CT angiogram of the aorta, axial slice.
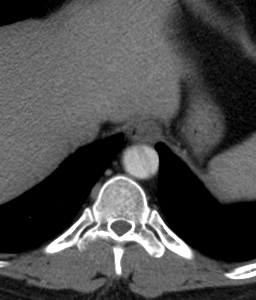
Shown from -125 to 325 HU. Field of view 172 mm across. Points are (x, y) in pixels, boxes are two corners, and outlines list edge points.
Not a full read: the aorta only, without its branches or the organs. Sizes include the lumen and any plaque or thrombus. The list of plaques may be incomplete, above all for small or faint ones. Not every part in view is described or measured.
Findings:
Aorta (124, 146)-(157, 177): dissected, with a true and a false lumen, 24 x 21 mm. True lumen: (152, 157), along the left wall. False lumen: outline (132, 147) (137, 147) (137, 150) (143, 155) (143, 164) (147, 166) (145, 168) (148, 169) (149, 172) (146, 177) (134, 176) (126, 170) (124, 163) (125, 152), along the right wall, about 190 HU.
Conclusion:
Dissection of the aorta.